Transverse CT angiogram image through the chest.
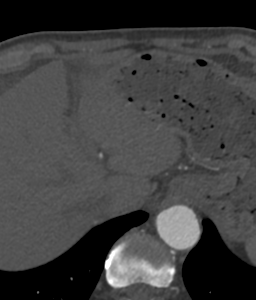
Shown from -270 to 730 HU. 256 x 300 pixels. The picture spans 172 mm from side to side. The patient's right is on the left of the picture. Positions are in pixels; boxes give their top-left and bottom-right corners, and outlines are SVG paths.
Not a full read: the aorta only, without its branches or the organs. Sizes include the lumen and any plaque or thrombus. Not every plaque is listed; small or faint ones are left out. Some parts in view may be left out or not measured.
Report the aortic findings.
Descending thoracic aorta: outline M176 205L186 206L193 212L199 229L196 241L191 246L182 249L169 245L160 236L157 229V216L162 211Z
- finding: single lumen, without aneurysm or stenosis
- size: diameter about 29 mm